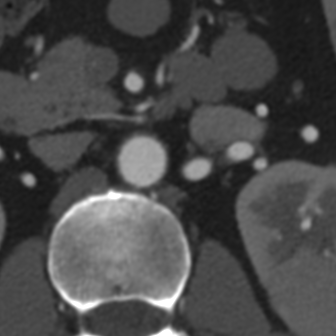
Transverse CT angiography image through the abdomen.
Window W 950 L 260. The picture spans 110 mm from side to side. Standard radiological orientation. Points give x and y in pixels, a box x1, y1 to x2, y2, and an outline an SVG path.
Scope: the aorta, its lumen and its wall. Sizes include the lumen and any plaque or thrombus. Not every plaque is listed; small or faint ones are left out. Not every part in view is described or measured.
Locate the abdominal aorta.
Outline M133 137H150L165 152L161 177L148 185L127 181L119 167L123 145Z.
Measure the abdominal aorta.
16 x 15 mm.
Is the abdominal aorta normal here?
Single lumen, without aneurysm or stenosis.
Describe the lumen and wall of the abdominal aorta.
Lumen: about 390 HU.